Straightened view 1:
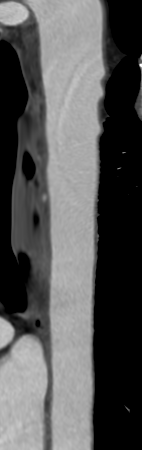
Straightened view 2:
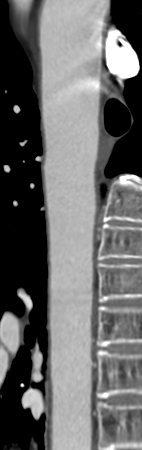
Straightened (curved planar) CT angiography reformats of the aorta in two planes at right angles.
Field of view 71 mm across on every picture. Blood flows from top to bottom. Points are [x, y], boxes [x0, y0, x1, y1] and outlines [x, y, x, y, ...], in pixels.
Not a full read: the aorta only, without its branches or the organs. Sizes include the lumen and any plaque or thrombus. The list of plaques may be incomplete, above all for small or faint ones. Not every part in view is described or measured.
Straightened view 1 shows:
Aorta from the ascending part to the descending thoracic part: [25, 0, 105, 449]
- finding: not aneurysmal, dissected or narrowed
- size: greatest width here about 32 mm
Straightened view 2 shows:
Aorta from the ascending part to the descending thoracic part: [38, 0, 109, 449]
- finding: no aneurysm, dissection or stenosis
- size: greatest width here about 32 mm
Conclusion:
No aneurysm, dissection or stenosis here.